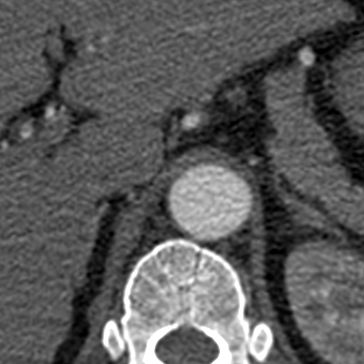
CT angiography of the aorta, axial slice.
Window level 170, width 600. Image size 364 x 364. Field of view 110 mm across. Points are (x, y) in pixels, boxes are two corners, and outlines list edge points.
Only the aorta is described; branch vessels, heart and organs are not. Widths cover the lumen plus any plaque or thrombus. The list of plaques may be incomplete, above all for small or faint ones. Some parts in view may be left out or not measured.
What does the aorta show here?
Aorta (170, 166)-(252, 238): single lumen, without aneurysm or stenosis, measuring 25 by 22 mm.